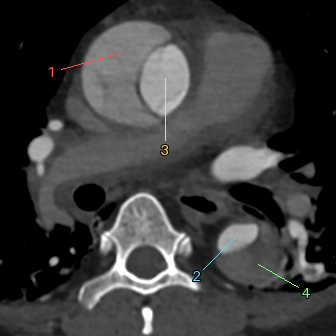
Transverse CT angiogram image through the chest.
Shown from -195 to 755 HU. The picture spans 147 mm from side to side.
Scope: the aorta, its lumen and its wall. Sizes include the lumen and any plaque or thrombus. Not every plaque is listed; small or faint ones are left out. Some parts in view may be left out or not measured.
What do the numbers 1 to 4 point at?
1. False lumen of the ascending aorta.
2. True lumen of the descending aorta.
3. True lumen of the ascending aorta.
4. False lumen of the descending aorta.
Dissection of the ascending aorta and descending aorta. The ascending aorta is involved: Stanford type A.